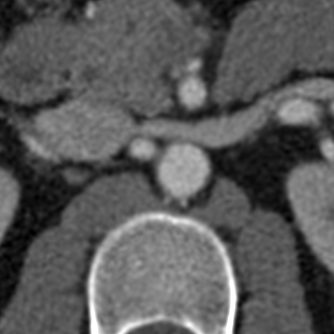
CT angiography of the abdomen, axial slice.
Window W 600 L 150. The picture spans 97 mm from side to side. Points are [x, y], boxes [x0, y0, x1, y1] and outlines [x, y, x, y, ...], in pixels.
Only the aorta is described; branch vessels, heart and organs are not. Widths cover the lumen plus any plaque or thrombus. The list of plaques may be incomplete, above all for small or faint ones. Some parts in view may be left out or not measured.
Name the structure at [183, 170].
Lumen of the abdominal aorta.
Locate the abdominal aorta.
[159, 146, 206, 195].
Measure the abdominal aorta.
Diameter about 14 mm.
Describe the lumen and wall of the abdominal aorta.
Lumen: about 240 HU.
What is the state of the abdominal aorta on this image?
Normal.